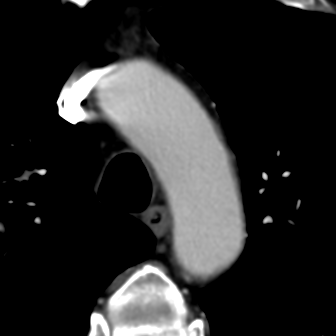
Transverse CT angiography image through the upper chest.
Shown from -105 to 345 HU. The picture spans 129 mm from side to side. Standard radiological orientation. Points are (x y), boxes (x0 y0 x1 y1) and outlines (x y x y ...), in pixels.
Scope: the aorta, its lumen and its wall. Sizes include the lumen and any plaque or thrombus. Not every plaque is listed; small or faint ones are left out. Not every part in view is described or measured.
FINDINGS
Aortic arch outline (128 62 145 62 174 80 204 112 216 140 223 148 237 201 240 241 233 255 210 273 195 273 180 260 175 245 175 213 171 207 171 197 154 162 119 124 107 119 98 108 94 84 115 66 124 66): no aneurysm, dissection or stenosis, seen along its length, about 28 mm in width.
IMPRESSION
No aneurysm, dissection or stenosis here.